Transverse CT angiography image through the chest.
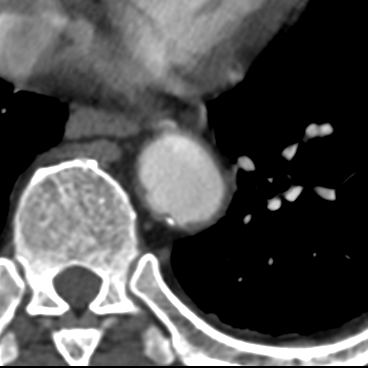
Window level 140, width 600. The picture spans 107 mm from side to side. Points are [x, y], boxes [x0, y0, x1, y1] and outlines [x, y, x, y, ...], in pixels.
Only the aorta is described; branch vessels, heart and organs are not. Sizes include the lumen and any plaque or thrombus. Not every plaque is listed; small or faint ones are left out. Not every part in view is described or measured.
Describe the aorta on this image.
[{"segment": "descending aorta", "location": "[141, 133, 220, 226]", "finding": "no aneurysm, dissection or stenosis", "size": "about 22 mm wide, cut at a slant", "patent lumen": "about 260 HU", "calcified plaque": "[170, 221], on the posterior side"}]